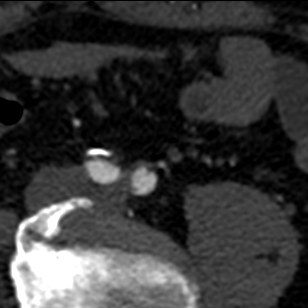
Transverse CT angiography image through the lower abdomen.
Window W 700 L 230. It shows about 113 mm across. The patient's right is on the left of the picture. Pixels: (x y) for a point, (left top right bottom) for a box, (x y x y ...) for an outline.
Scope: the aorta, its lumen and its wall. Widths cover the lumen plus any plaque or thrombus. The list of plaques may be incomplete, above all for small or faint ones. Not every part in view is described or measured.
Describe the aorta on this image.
Right iliac artery (111 174): no dissection or stenosis seen.
Left iliac artery outline (137 168 145 168 154 177 154 183 142 193 131 189 131 176): not aneurysmal, dissected or narrowed, short axis about 9 mm (oblique cut).